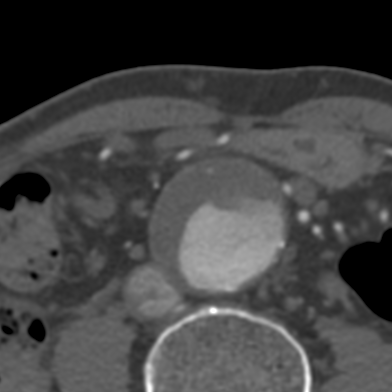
Axial CT angiography image of the abdomen.
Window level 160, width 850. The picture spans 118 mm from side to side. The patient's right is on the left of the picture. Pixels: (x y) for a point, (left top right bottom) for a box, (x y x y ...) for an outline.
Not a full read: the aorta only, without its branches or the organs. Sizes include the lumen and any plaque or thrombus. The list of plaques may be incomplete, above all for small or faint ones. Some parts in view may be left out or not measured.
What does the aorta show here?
Abdominal aorta outline (217 155 249 159 276 180 287 202 290 231 281 258 258 283 236 294 209 297 182 288 163 271 152 249 150 222 163 189 190 162): aneurysm, diameter about 42 mm. Patent lumen: (222 249), on the posterior side. Non-calcified wall material: (234 185), along the anterior wall, near 40 HU.